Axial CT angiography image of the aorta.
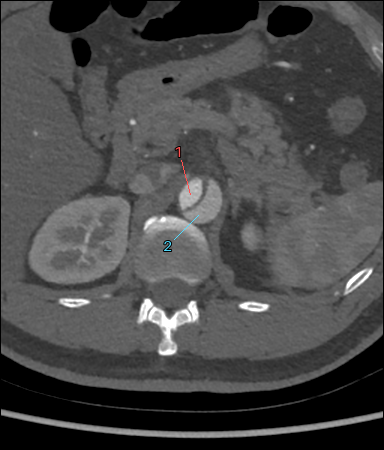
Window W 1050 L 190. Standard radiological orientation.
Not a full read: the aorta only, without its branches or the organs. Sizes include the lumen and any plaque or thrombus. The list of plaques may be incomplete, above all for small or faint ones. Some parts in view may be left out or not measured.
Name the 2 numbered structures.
1. True lumen of the aorta.
2. False lumen of the aorta.
Dissection of the aorta.